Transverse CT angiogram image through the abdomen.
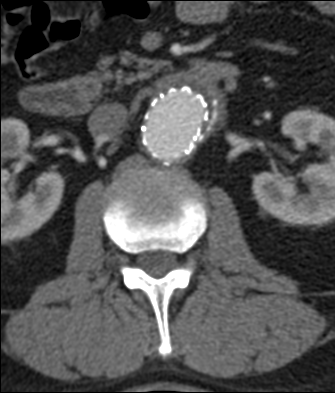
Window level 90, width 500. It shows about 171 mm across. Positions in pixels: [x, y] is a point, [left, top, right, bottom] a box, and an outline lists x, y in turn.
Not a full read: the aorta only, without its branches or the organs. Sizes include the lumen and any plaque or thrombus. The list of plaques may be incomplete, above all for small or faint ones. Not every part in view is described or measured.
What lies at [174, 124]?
Contrast-filled lumen of the abdominal aorta.
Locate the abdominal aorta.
[144, 77, 213, 159].
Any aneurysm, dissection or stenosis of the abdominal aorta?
Aneurysmal dilatation.
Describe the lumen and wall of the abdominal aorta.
Contrast-filled lumen: outline [176, 90, 193, 93, 193, 96, 204, 108, 203, 120, 197, 134, 192, 137, 194, 141, 189, 144, 179, 158, 167, 159, 165, 156, 158, 158, 148, 150, 147, 140, 144, 138, 144, 133, 148, 131, 149, 113, 153, 105, 157, 105, 160, 100, 164, 100, 166, 96], along the right posterior wall. Non-calcified plaque or thrombus: outline [190, 77, 197, 79, 207, 89, 211, 103, 210, 111, 206, 110, 204, 97, 200, 93, 183, 85, 178, 88, 174, 85, 168, 87, 159, 94, 158, 101, 155, 99, 156, 90, 164, 81, 184, 78, 188, 81], on the anterior side.
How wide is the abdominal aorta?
About 30 mm wide, cut at a slant.